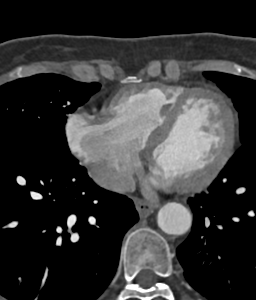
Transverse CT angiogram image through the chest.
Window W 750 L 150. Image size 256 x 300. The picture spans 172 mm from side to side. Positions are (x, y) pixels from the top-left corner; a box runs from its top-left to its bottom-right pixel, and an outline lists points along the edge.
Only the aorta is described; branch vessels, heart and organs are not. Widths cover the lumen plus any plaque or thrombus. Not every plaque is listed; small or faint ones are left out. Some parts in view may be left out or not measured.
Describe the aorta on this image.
Descending aorta outline (170, 203) (181, 205) (189, 214) (189, 225) (181, 233) (169, 233) (158, 223) (158, 214) (160, 210): not aneurysmal, dissected or narrowed, diameter about 21 mm.